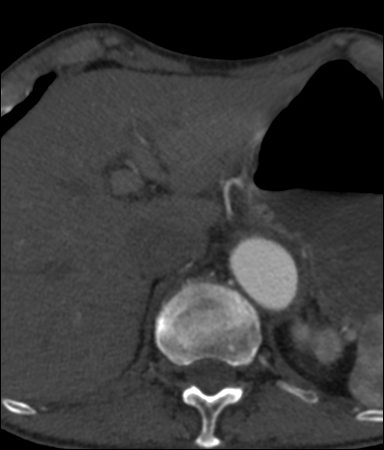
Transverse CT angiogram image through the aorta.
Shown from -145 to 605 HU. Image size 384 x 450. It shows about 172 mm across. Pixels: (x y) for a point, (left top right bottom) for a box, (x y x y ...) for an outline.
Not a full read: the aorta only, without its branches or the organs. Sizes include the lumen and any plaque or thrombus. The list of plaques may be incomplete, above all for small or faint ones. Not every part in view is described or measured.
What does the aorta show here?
[{"segment": "aorta", "location": "(230 237 296 309)", "finding": "wider than usual", "size": "short axis about 26 mm (oblique cut)"}]